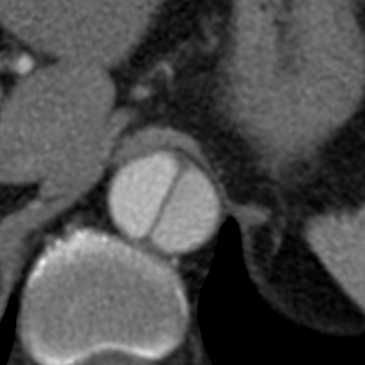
Axial CT angiography image of the aorta.
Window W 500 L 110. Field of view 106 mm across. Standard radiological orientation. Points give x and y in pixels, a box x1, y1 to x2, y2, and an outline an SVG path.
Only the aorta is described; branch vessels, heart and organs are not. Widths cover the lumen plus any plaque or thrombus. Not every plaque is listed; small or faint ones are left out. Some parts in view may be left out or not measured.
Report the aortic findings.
Aorta: x1=111 y1=154 x2=216 y2=254
- finding: dissection
- size: about 30 mm across
- true lumen: outline M153 154L172 158L177 170L152 225L147 233L135 238L113 216L111 191L113 182L128 165Z, along the right anterior wall
- false lumen: outline M189 173L199 174L211 188L216 216L200 242L169 251L157 244L153 232L171 203L178 181Z, along the left posterior wall, about 170 HU
- non-calcified plaque or thrombus: (x=147, y=242), on the posterior side; (x=183, y=168), on the left anterior side